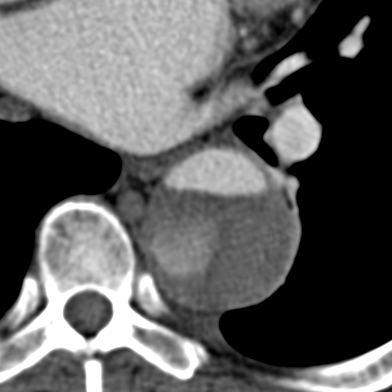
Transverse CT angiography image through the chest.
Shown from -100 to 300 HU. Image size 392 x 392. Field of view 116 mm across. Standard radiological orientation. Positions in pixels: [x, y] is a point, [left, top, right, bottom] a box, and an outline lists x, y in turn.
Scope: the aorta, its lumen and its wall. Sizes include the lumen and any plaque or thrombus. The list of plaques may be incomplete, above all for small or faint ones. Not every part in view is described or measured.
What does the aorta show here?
Descending aorta outline [207, 148, 230, 148, 250, 154, 280, 179, 296, 211, 296, 248, 289, 267, 268, 292, 237, 307, 200, 307, 183, 301, 157, 280, 141, 248, 141, 211, 148, 193, 169, 168]: dissection, with two lumens, about 47 mm across. True lumen: [223, 172], on the anterior side, about 190 HU. False lumen: outline [177, 235, 184, 236, 189, 245, 193, 235, 203, 239, 206, 250, 197, 259, 203, 264, 201, 270, 169, 273, 159, 261, 153, 249, 167, 243, 171, 250, 177, 250], on the right posterior side, near 120 HU. Non-calcified wall material: [251, 243].